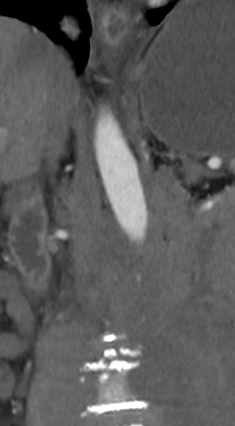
CT angiography of the abdomen, coronal view.
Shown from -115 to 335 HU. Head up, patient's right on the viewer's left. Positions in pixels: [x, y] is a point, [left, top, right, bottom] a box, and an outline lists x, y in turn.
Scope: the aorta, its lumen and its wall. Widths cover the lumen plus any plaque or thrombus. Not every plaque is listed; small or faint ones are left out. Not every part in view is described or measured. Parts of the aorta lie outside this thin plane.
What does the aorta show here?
Abdominal aorta: outline [95, 105, 105, 105, 115, 115, 115, 120, 120, 124, 120, 130, 123, 132, 125, 145, 137, 169, 145, 210, 145, 223, 140, 236, 133, 236, 123, 226, 108, 195, 99, 159, 92, 145, 94, 132, 90, 129, 90, 125]
- finding: no aneurysm, dissection or stenosis
- size: cut off-center by this plane
- non-calcified plaque or thrombus: outline [97, 105, 104, 105, 110, 113, 101, 117, 98, 128, 94, 132, 90, 129, 90, 125, 92, 115, 98, 112]